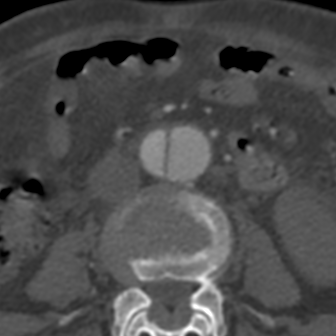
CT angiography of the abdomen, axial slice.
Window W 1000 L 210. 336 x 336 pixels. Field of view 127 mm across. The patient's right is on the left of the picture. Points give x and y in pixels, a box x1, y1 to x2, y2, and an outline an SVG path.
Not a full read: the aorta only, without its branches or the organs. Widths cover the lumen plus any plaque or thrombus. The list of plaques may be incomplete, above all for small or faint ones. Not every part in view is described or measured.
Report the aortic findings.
Abdominal aorta x1=140 y1=127 x2=209 y2=181: dissected, with a true and a false lumen, 27 x 21 mm. True lumen: outline M154 130H163L164 135L163 177L149 172L140 158V146Z, along the right wall. False lumen: outline M175 127L197 129L209 144L208 164L200 174L188 181H170L166 170L170 130Z, along the left wall, near 230 HU.